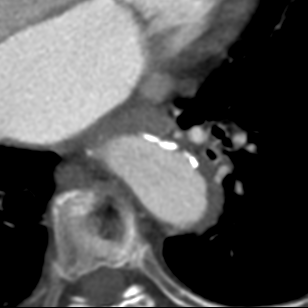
CT angiography of the chest, axial slice.
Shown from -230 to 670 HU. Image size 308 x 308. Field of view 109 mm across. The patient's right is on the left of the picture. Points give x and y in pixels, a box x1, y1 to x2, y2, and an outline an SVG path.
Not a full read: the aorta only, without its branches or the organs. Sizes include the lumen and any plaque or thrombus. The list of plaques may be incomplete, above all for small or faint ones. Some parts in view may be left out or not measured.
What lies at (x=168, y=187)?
Patent lumen of the descending aorta.
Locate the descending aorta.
x1=92 y1=132 x2=219 y2=230.
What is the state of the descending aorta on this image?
Not aneurysmal, dissected or narrowed.
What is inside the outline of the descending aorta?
Patent lumen: outline M132 134L160 151L178 152L192 170L201 173L206 182L208 208L196 224L176 230L168 222L155 218L130 188L92 155L96 144H104L115 136Z. Non-calcified plaque or thrombus: outline M204 163L218 180L219 207L216 214L200 227L198 223L209 209L207 182L201 172Z. Wall calcification: (x=172, y=146); (x=193, y=161).
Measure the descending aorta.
Cut lengthwise, about 26 mm wide.